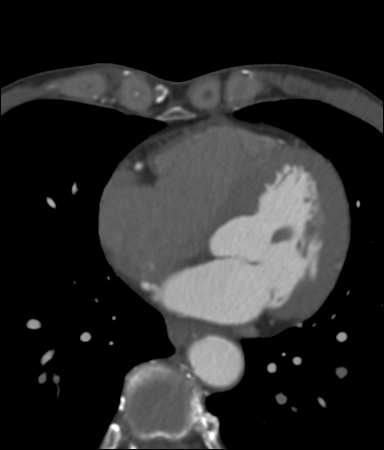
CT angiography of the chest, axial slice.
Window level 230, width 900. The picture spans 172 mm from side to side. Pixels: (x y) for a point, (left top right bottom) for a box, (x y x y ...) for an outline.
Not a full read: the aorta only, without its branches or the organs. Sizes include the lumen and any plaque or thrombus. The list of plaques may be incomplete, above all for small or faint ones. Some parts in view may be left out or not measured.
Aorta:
Descending aorta (191 336 240 384): not aneurysmal, dissected or narrowed, measuring 24 by 21 mm. Patent lumen: near 400 HU.
Summary:
No aneurysm, dissection or stenosis here.